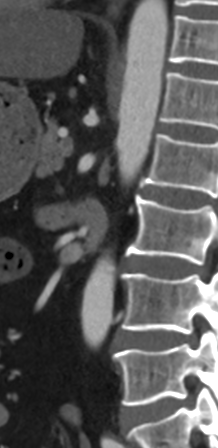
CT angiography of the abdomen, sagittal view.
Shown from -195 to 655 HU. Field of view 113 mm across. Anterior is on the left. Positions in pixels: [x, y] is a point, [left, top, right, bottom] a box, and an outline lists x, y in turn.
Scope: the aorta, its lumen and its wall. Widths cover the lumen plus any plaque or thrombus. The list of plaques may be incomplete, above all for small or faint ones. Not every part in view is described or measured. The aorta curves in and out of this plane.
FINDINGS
Aorta from the descending thoracic part to the abdominal part outline [144, 0, 162, 0, 166, 16, 160, 92, 144, 157, 132, 178, 125, 178, 121, 171, 121, 158, 117, 145, 120, 127, 118, 114, 126, 73, 132, 19]: no aneurysm, dissection or stenosis, up to about 19 mm wide on this picture.
Abdominal aorta outline [103, 259, 110, 261, 114, 268, 111, 288, 112, 306, 110, 308, 112, 320, 102, 339, 97, 343, 90, 343, 83, 326, 84, 292, 96, 266]: not aneurysmal, dissected or narrowed, greatest width here about 15 mm.
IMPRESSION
No aneurysm, dissection or stenosis here.